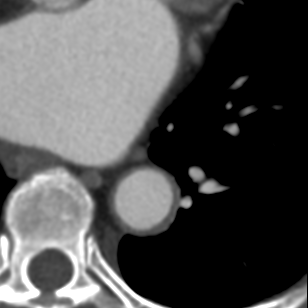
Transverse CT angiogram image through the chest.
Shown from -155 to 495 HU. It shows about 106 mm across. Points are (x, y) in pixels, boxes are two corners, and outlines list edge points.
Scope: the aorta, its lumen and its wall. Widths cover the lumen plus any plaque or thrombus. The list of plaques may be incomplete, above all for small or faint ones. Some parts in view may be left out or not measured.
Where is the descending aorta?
(115, 169)-(178, 232).
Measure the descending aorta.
About 22 mm across.
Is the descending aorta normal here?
Not aneurysmal, dissected or narrowed.
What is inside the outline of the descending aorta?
Patent lumen: outline (136, 171) (158, 173) (170, 190) (166, 213) (150, 227) (131, 227) (117, 211) (119, 187), near 280 HU. Non-calcified wall material: outline (170, 184) (174, 184) (178, 193) (176, 215) (164, 228) (151, 232) (150, 228) (160, 222) (169, 209), along the left posterior wall.